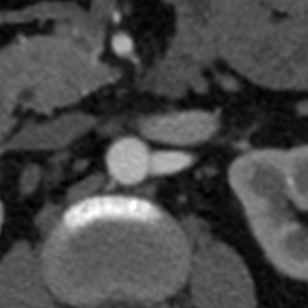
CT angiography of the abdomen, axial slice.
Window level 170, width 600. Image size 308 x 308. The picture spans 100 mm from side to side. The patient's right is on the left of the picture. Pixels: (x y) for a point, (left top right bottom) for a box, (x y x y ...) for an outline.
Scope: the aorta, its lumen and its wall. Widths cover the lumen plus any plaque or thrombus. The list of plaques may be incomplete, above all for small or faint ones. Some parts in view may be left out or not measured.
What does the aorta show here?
Abdominal aorta: outline (121 140 139 142 150 157 150 168 135 181 121 181 110 172 108 155)
- finding: normal
- size: measuring 14 by 14 mm